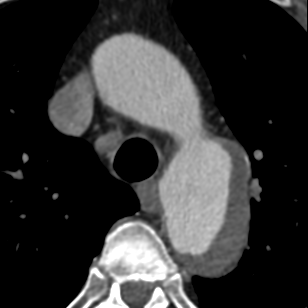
Transverse CT angiography image through the upper chest.
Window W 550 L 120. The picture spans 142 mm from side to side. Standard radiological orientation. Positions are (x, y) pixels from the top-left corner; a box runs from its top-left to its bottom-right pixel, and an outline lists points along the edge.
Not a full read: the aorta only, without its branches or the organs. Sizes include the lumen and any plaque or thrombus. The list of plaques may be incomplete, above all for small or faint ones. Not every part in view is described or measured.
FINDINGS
Aortic arch outline (125, 35) (137, 36) (172, 55) (194, 88) (202, 131) (236, 141) (249, 156) (246, 246) (240, 261) (229, 269) (195, 271) (173, 248) (160, 182) (179, 151) (179, 140) (164, 128) (114, 109) (100, 95) (93, 73) (93, 55) (104, 42): wall partly thickened by non-enhancing material, seen along its length, about 40 mm in width. Contrast-filled lumen: outline (129, 35) (150, 42) (175, 58) (198, 99) (202, 137) (218, 142) (230, 157) (223, 221) (207, 248) (199, 253) (180, 252) (174, 247) (161, 201) (160, 182) (180, 150) (181, 141) (164, 128) (114, 109) (101, 97) (97, 87) (93, 73) (93, 55) (97, 48) (116, 36). Wall thickening: outline (211, 135) (232, 139) (247, 152) (244, 160) (249, 175) (247, 179) (249, 220) (246, 246) (240, 261) (229, 269) (202, 272) (187, 266) (179, 258) (179, 253) (199, 254) (205, 251) (224, 221) (231, 176) (231, 157) (218, 141) (210, 138).
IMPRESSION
Non-enhancing wall thickening in part of the aortic arch.